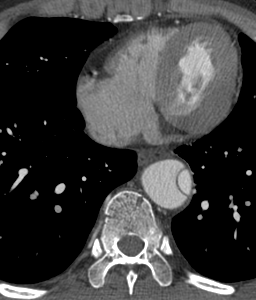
Axial CT angiography image of the chest.
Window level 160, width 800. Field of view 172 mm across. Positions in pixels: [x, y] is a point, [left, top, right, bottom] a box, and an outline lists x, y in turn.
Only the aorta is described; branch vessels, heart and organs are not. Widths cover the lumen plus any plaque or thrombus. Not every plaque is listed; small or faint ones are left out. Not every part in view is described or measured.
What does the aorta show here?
[{"segment": "descending aorta", "location": "outline [165, 160, 178, 161, 188, 172, 190, 177, 189, 193, 186, 198, 175, 207, 164, 207, 154, 201, 145, 190, 142, 181, 142, 176, 147, 168, 157, 162]", "finding": "dissected, with a true and a false lumen", "size": "33 x 31 mm", "true lumen": "outline [183, 170, 186, 170, 190, 177, 190, 190, 188, 194, 185, 193, 178, 184, 178, 176], along the left wall", "false lumen": "[159, 181], near 310 HU"}]